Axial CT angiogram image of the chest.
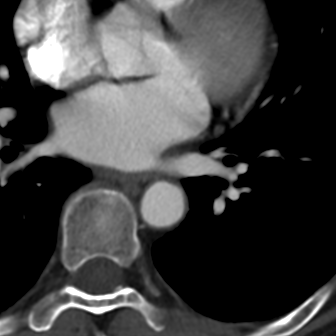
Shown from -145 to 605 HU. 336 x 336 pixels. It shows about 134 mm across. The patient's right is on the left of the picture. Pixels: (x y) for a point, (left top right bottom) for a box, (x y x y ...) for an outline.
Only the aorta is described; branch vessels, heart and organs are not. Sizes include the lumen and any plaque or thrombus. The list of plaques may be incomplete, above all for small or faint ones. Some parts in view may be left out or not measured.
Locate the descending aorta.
(143 184 181 223).
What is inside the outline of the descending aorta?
Lumen: about 350 HU.
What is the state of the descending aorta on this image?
No aneurysm, dissection or stenosis.
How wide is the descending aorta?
Diameter about 16 mm.